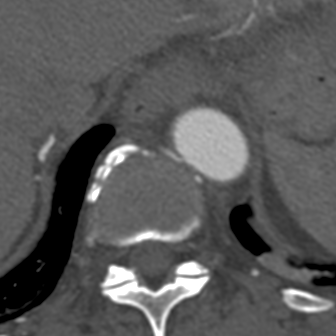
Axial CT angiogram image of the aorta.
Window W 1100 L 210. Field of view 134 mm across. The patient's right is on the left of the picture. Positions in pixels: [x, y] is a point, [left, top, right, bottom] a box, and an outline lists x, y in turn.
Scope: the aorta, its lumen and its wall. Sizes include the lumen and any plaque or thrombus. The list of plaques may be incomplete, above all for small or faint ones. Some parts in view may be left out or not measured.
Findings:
Aorta [175, 111, 245, 177]: not aneurysmal, dissected or narrowed, short axis about 23 mm (oblique cut).
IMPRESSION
No aneurysm, dissection or stenosis here.